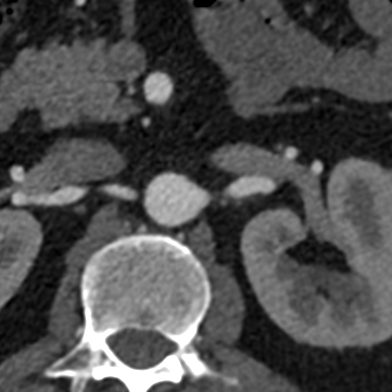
Axial CT angiography image of the abdomen.
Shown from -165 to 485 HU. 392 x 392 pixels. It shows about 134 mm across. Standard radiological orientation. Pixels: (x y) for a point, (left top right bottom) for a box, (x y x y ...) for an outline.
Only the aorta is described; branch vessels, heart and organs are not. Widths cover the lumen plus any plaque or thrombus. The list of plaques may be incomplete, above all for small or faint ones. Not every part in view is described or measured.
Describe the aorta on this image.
Abdominal aorta (146 175 202 223): normal, measuring 19 by 17 mm.